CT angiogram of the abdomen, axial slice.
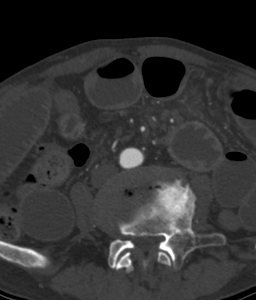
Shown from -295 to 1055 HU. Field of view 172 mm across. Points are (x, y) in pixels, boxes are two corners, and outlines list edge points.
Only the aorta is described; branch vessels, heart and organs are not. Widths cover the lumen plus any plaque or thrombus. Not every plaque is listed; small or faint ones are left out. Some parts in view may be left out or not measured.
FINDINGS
Abdominal aorta (119, 148)-(142, 168): not aneurysmal, dissected or narrowed, 17 x 14 mm.
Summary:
No aneurysm, dissection or stenosis here.